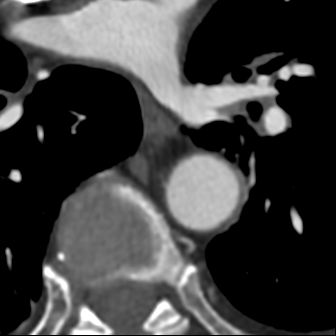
Transverse CT angiogram image through the chest.
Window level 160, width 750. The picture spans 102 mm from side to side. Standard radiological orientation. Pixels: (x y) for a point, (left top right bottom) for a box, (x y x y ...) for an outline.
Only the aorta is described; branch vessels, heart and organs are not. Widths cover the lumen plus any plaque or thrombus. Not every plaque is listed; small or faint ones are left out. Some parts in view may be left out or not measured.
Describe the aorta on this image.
Descending aorta (168 155 238 229): single lumen, without aneurysm or stenosis, 23 x 22 mm. Contrast-filled lumen: about 340 HU.